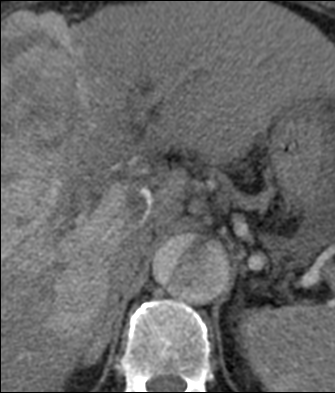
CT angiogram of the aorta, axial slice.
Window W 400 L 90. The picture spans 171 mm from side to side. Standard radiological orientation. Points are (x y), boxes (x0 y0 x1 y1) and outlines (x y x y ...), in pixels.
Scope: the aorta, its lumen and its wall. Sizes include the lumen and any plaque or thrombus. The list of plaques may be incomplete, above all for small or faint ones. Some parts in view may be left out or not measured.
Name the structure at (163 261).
True lumen of the aorta.
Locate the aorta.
(153 234 228 303).
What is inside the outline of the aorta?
True lumen: (163 261), on the right anterior side. False lumen: outline (176 258 180 262 175 266 169 282 164 286 161 283 168 274 173 259), on the right side; (186 268); outline (208 244 218 245 227 261 226 288 203 303 179 300 167 289 169 285 177 284 180 288 175 290 181 292 183 286 193 288 194 280 197 286 201 283 209 288 220 278 208 284 202 279 206 274 202 266 210 261), along the left posterior wall.
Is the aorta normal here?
Dissected and aneurysmal.
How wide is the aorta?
40 x 34 mm.